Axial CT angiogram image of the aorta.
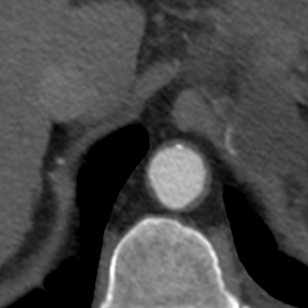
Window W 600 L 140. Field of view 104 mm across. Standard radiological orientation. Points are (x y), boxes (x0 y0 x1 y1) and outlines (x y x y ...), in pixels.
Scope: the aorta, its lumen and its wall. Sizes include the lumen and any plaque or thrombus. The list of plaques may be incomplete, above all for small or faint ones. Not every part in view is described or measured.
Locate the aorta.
(143 137 210 211).
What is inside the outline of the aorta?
Contrast-filled lumen: (164 163), on the right anterior side; (182 189), on the posterior side. Non-calcified wall material: outline (145 177 152 181 159 203 147 195 143 187), on the right posterior side; outline (173 137 190 139 198 151 178 148 171 143), on the anterior side; outline (205 176 210 177 210 187 204 199 194 209 184 211 183 206 203 189), along the left posterior wall.
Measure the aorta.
Measuring 26 by 22 mm.
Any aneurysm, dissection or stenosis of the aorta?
Not aneurysmal, dissected or narrowed.